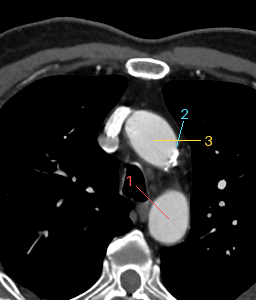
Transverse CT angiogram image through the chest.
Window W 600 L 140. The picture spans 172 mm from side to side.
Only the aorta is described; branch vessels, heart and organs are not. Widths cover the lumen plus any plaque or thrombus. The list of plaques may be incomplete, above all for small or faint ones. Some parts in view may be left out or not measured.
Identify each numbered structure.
1. Contrast-filled lumen of the descending thoracic aorta.
2. Wall calcification in the ascending aorta.
3. Contrast-filled lumen of the ascending aorta.
No aneurysm, dissection or stenosis here. Atherosclerosis, with calcified plaque.